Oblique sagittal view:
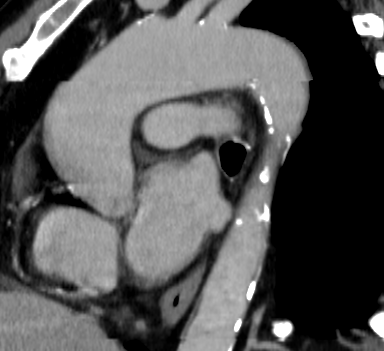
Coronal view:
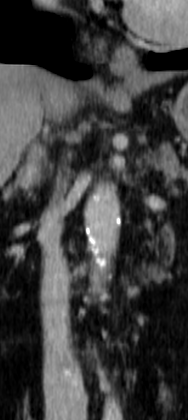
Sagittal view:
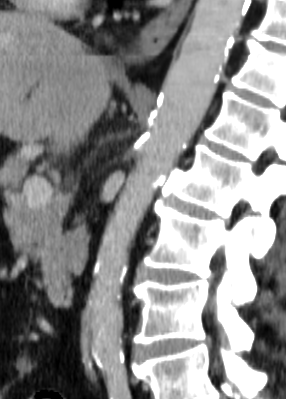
CT of the aorta, lengthwise reformats of the chest and abdomen.
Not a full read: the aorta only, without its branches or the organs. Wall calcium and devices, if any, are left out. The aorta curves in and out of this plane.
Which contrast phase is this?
Venous phase. The aortic blood measures about 140 HU.
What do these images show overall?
No significant aortic disease.